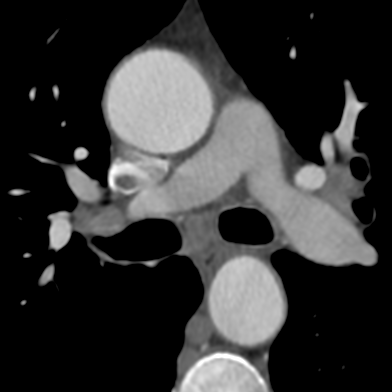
CT angiography of the chest, axial slice.
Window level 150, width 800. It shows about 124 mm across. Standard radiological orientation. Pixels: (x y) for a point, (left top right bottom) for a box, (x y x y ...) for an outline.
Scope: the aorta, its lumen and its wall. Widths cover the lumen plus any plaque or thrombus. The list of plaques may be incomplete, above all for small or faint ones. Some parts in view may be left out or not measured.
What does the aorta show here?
Ascending aorta (108 52 211 152): single lumen, without aneurysm or stenosis, 34 x 32 mm.
Descending thoracic aorta (210 258 282 342): unremarkable, 27 x 23 mm.